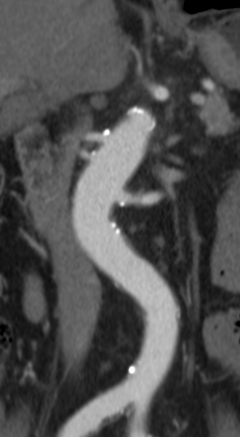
Coronal CT angiography reformat of the abdominal aorta.
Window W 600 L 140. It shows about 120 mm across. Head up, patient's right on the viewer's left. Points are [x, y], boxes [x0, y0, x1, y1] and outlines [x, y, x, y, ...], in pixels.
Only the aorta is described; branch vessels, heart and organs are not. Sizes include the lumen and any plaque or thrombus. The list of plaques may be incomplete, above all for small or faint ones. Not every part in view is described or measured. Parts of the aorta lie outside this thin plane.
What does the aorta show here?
Abdominal aorta outline [133, 107, 147, 111, 154, 123, 111, 211, 129, 244, 150, 259, 181, 315, 176, 351, 144, 408, 103, 396, 123, 385, 135, 367, 146, 341, 143, 309, 85, 255, 72, 228, 75, 181, 103, 145, 100, 135, 127, 121]: single lumen, without aneurysm or stenosis, greatest width here about 22 mm. Non-calcified plaque or thrombus: [111, 216]. Calcified plaque: [106, 132]; [113, 225]; [117, 231]; [131, 371]; [139, 111].